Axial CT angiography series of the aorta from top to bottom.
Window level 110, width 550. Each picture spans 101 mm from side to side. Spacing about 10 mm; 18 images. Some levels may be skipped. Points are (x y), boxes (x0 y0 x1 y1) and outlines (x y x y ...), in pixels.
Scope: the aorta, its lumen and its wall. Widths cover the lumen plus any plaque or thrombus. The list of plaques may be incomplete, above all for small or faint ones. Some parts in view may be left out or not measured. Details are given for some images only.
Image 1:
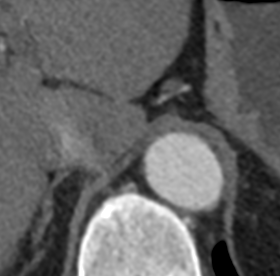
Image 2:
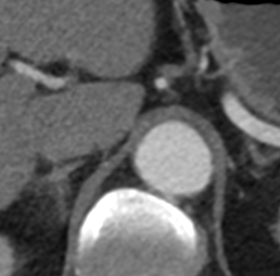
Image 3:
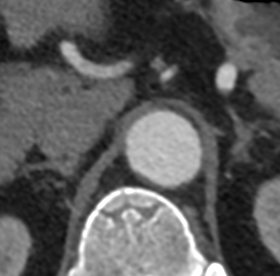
Image 1. Aorta (147 134 220 207): no aneurysm, dissection or stenosis, diameter about 27 mm.
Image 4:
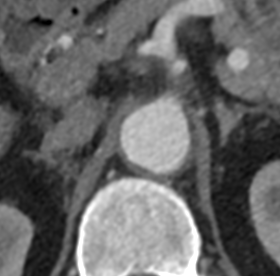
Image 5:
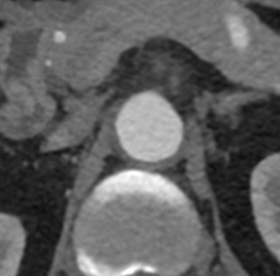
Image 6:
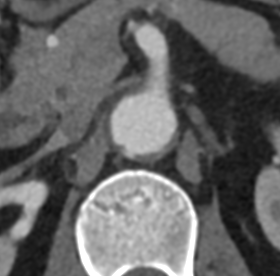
Image 5. Abdominal aorta (118 94 182 161): no aneurysm, dissection or stenosis, 25 x 23 mm.
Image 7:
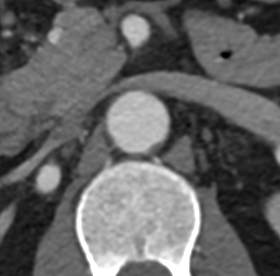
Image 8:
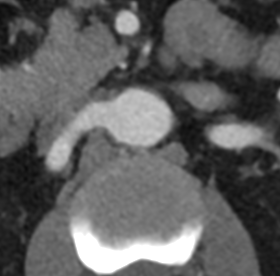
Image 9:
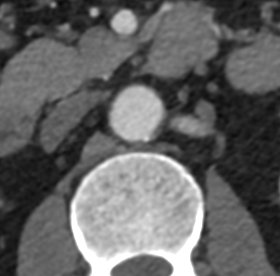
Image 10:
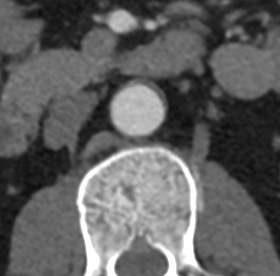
Image 9. Abdominal aorta (112 86 161 139): not aneurysmal, dissected or narrowed, diameter about 19 mm.
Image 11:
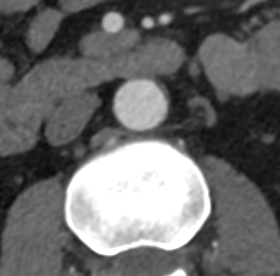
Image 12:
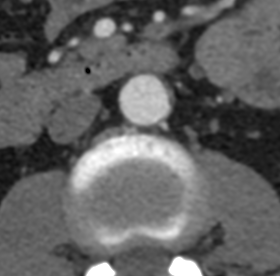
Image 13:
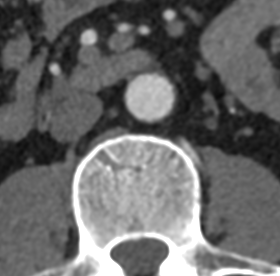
Image 12. Abdominal aorta (122 75 167 124): not aneurysmal, dissected or narrowed, measuring 18 by 17 mm.
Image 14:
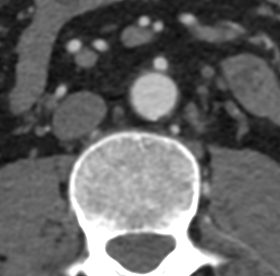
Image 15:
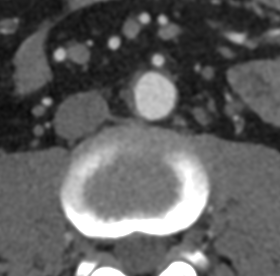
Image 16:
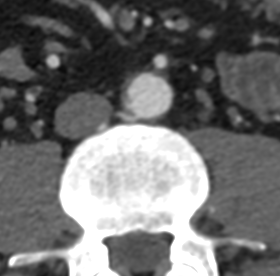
Image 16. Abdominal aorta (123 73 169 117): no aneurysm, dissection or stenosis, diameter about 17 mm.
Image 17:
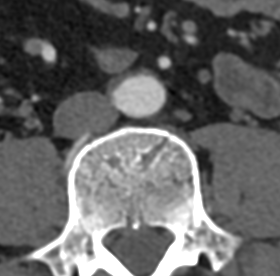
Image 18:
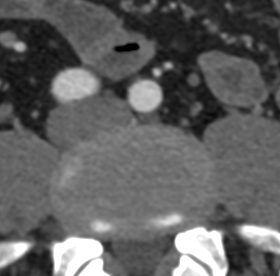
Image 18. Right iliac artery (79 76): no dissection or stenosis seen. Left iliac artery (131 81 159 106): no aneurysm, dissection or stenosis, about 9 mm wide, cut at a slant.
Conclusion:
Mild dilatation of the aorta, seen on image 3. No dissection or stenosis on these images. Atherosclerosis, with non-calcified plaque or thrombus.